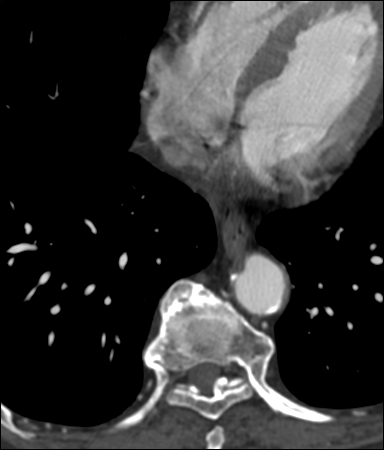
CT angiography of the chest, axial slice.
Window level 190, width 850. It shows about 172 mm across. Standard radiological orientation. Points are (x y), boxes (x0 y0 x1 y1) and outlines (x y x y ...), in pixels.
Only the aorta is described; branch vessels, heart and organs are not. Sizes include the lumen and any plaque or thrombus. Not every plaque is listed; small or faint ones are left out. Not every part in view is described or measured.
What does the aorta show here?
Descending thoracic aorta: (228 254 282 314)
- finding: single lumen, without aneurysm or stenosis
- size: about 22 mm wide, cut at a slant
- patent lumen: outline (253 257 269 261 281 273 282 290 278 303 261 312 248 308 237 294 237 277 248 268 248 262)
- non-calcified wall material: (240 266), on the right anterior side, near 50 HU
- calcified plaque: (272 309), along the left posterior wall